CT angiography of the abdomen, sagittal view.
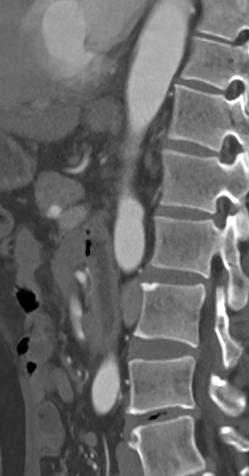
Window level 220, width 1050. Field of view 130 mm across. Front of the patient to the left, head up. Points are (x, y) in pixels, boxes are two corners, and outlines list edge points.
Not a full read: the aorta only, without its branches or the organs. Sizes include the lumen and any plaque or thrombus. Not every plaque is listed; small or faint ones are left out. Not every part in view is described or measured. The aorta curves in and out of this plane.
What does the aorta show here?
Aorta from the descending thoracic part to the diaphragm: outline (162, 0) (187, 0) (191, 6) (192, 12) (187, 13) (182, 55) (165, 91) (169, 93) (164, 96) (157, 111) (140, 135) (130, 135) (127, 92) (130, 70) (137, 55) (138, 41) (142, 31) (156, 4)
- finding: not aneurysmal, dissected or narrowed
- size: up to about 24 mm wide on this picture
Abdominal aorta: (114, 195)-(143, 269)
- finding: not aneurysmal, dissected or narrowed
- size: cut off-center by this plane
Abdominal aorta: (92, 360)-(120, 411)
- finding: single lumen, without aneurysm or stenosis
- size: greatest width here about 14 mm